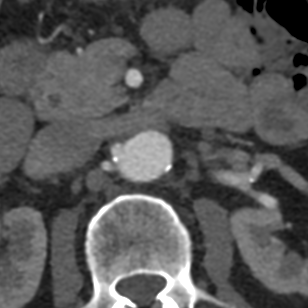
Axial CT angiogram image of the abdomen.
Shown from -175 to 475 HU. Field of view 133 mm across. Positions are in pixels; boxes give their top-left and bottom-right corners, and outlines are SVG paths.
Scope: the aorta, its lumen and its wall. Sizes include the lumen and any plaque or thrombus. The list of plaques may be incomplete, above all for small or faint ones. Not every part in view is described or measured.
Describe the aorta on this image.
Abdominal aorta outline M143 131H156L169 141L171 167L154 179L131 180L114 164L113 145L116 142H126Z: no aneurysm, dissection or stenosis, short axis about 21 mm (oblique cut). Patent lumen: near 280 HU. Wall calcification: (x=115, y=159), along the right wall; (x=168, y=167), along the left wall.